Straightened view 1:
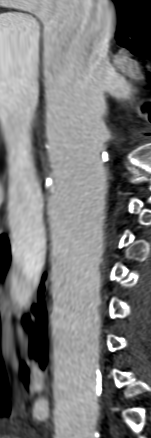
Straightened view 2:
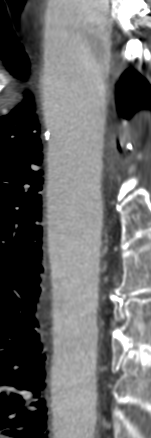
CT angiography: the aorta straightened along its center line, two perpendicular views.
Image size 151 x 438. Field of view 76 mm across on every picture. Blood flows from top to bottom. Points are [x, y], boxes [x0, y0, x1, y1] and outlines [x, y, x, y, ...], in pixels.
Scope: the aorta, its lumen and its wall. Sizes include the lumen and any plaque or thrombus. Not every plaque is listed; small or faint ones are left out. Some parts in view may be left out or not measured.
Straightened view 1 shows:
Aorta from the ascending part to the descending thoracic part outline [41, 0, 106, 0, 110, 13, 106, 58, 112, 66, 100, 117, 108, 159, 102, 164, 103, 263, 97, 266, 96, 437, 53, 432, 44, 26, 24, 10]: no aneurysm, dissection or stenosis, up to about 33 mm wide on this picture. Calcified plaque: [48, 181]; [99, 380]; [104, 155].
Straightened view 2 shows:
Aorta from the ascending part to the descending thoracic part outline [49, 0, 107, 0, 109, 67, 104, 79, 95, 314, 97, 437, 55, 437, 53, 429, 51, 383, 55, 322, 47, 194, 50, 145, 43, 136, 47, 123, 42, 90, 45, 17]: no aneurysm, dissection or stenosis, up to about 32 mm wide on this picture. Calcified plaque: [47, 134].
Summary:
No aneurysm, dissection or stenosis here. Atherosclerosis, with calcified plaque.